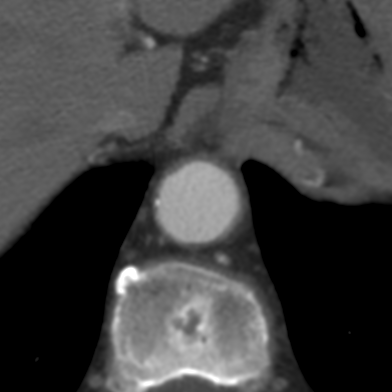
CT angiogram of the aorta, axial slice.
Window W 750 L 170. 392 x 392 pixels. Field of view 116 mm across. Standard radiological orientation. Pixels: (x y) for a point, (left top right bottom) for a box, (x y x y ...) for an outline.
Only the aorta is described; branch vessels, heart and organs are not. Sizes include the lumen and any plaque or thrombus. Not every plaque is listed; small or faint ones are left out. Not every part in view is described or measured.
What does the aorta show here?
Aorta: outline (187 155 205 155 221 162 235 176 242 192 242 211 235 227 222 240 206 247 187 247 171 240 157 226 151 211 151 192 157 176 171 162)
- finding: no aneurysm, dissection or stenosis
- size: about 27 mm across
- lumen: outline (192 162 208 162 221 169 238 195 238 210 229 226 214 238 199 242 172 236 157 217 156 209 166 177), near 280 HU
- non-calcified wall material: (174 166), along the right anterior wall